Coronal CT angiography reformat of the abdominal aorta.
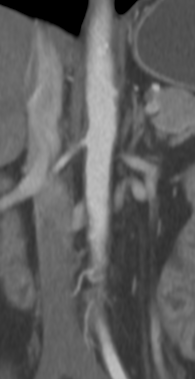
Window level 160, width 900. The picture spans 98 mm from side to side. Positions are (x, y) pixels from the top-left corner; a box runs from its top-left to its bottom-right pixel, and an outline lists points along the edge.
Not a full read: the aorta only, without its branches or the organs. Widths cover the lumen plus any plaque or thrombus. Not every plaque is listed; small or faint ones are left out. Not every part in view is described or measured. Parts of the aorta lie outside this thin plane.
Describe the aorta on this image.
Aorta from the descending thoracic part to the abdominal part (81, 0)-(117, 265): not aneurysmal, dissected or narrowed, only partly in this plane. Non-calcified plaque or thrombus: outline (90, 0) (109, 0) (111, 5) (109, 9) (102, 5) (91, 25) (87, 20); (111, 49).